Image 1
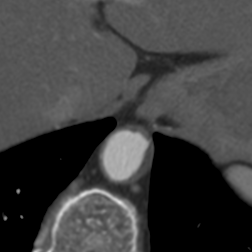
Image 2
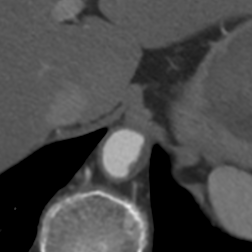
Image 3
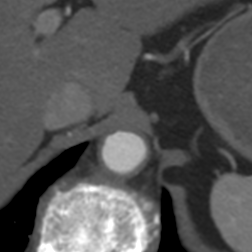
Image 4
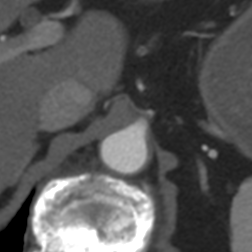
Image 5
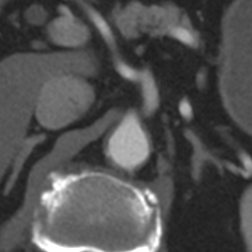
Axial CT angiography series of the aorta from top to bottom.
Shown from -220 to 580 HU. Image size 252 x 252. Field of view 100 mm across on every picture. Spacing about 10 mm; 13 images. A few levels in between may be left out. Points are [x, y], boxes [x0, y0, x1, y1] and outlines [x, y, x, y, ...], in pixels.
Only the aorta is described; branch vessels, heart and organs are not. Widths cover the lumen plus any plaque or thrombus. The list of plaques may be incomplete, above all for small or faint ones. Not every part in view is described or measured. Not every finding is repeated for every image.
Image 4. Aorta outline [129, 124, 142, 124, 146, 128, 146, 160, 136, 172, 124, 174, 110, 169, 103, 162, 100, 145, 109, 134]: not aneurysmal, dissected or narrowed, measuring 21 by 18 mm.
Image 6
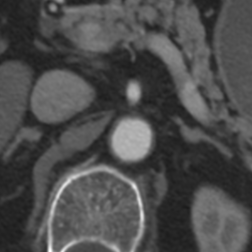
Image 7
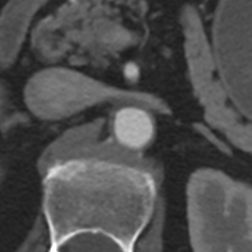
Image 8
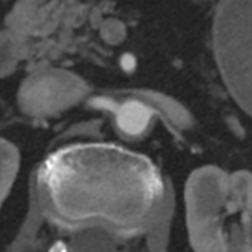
Image 7. Abdominal aorta outline [124, 104, 144, 107, 153, 120, 151, 138, 137, 149, 120, 147, 108, 133, 108, 120, 112, 112]: no aneurysm, dissection or stenosis, 18 x 18 mm. Contrast-filled lumen: [133, 127].
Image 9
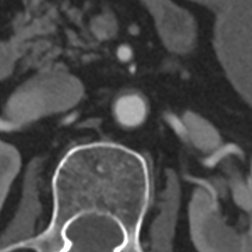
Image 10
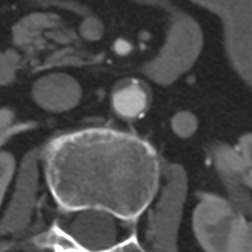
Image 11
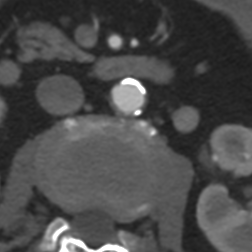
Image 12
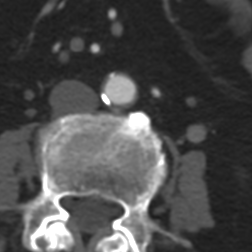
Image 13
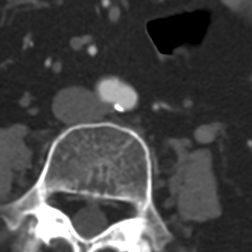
Image 12. Abdominal aorta outline [110, 74, 128, 74, 136, 82, 136, 98, 128, 106, 110, 106, 102, 98, 102, 82]: single lumen, without aneurysm or stenosis, measuring 15 by 13 mm. Contrast-filled lumen: [122, 90]. Calcified plaque: [105, 99], on the right posterior side.
Conclusion:
No aneurysm, dissection or stenosis on these images. Atherosclerosis, with calcified plaque and non-calcified plaque or thrombus.